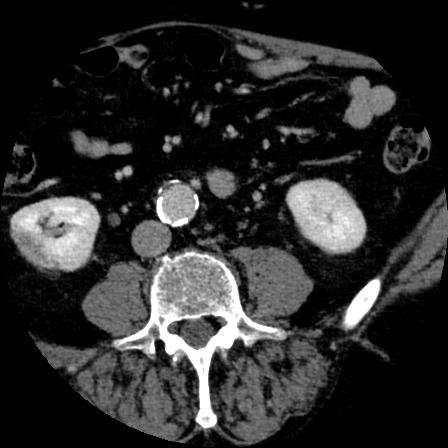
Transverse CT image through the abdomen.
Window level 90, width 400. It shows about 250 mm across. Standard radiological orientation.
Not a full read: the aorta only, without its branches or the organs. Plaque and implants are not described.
In view: abdominal aorta.
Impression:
Contrast-enhanced, venous phase. The aortic blood measures about 150 HU. No significant aortic disease.